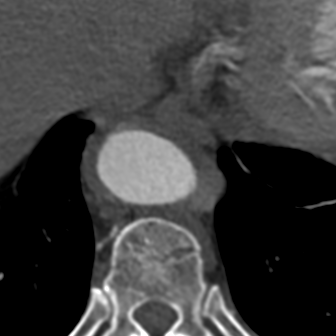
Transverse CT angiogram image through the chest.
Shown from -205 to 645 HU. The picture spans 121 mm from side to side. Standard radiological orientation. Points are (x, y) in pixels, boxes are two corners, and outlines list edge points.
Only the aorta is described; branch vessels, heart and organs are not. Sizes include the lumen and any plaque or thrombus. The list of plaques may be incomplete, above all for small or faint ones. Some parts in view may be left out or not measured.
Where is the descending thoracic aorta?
(83, 123)-(221, 207).
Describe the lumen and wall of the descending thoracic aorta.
Patent lumen: outline (124, 130) (148, 132) (172, 143) (191, 164) (195, 187) (183, 198) (163, 204) (126, 202) (114, 194) (99, 177) (97, 163) (99, 153) (109, 138). Non-calcified wall material: outline (117, 124) (123, 124) (125, 128) (111, 134) (102, 145) (96, 163) (98, 177) (113, 194) (109, 198) (97, 192) (88, 181) (83, 158) (90, 140) (98, 132); outline (138, 123) (153, 124) (189, 139) (221, 173) (219, 194) (210, 207) (182, 203) (196, 187) (192, 164) (172, 142) (137, 129) (135, 125).
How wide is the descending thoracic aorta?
Seen along its length, about 28 mm in width.
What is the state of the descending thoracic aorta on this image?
No aneurysm, dissection or stenosis.